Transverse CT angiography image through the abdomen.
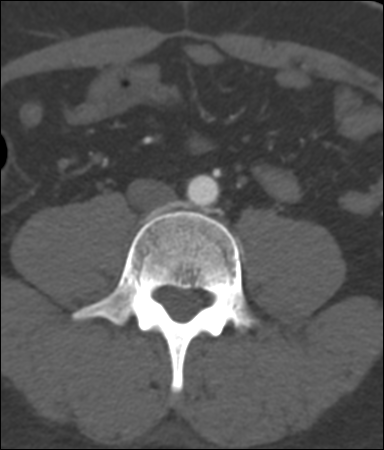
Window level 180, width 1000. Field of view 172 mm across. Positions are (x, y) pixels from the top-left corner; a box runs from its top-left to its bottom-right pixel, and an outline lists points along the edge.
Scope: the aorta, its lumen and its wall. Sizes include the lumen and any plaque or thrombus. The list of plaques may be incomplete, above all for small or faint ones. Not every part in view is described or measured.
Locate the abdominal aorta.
(189, 177)-(216, 203).
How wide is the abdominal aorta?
About 13 mm across.
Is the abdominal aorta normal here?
Single lumen, without aneurysm or stenosis.
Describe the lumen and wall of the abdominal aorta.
Patent lumen: about 380 HU.